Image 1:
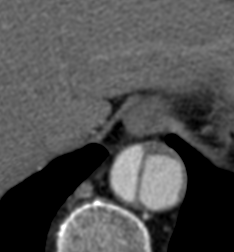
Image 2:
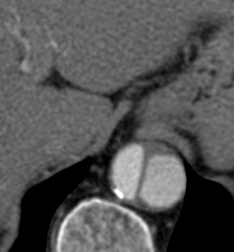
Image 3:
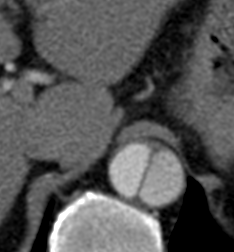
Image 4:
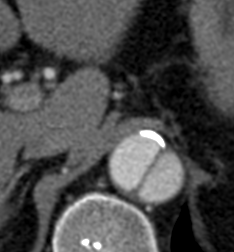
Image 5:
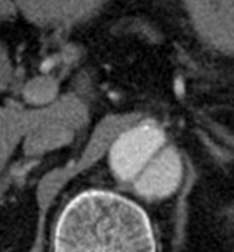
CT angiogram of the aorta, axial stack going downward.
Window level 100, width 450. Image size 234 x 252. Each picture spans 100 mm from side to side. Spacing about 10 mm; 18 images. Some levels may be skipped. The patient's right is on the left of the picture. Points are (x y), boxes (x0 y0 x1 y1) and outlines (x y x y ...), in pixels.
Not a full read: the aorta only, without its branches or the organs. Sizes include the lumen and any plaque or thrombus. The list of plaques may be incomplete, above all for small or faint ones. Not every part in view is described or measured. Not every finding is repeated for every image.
Image 3. Aorta (111 143 180 206): dissection, 30 x 27 mm. True lumen: (128 168), along the right wall. False lumen: (163 181), along the left wall, about 150 HU. Non-calcified wall material: (137 200), on the posterior side; (155 151), on the anterior side.
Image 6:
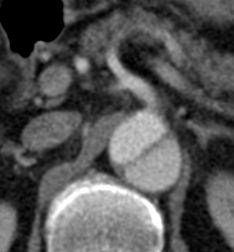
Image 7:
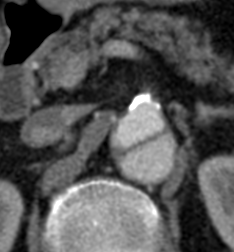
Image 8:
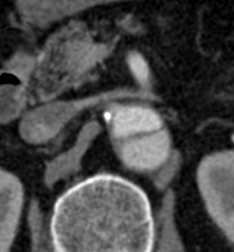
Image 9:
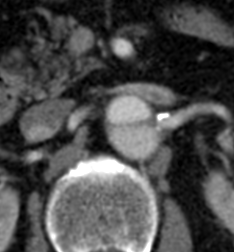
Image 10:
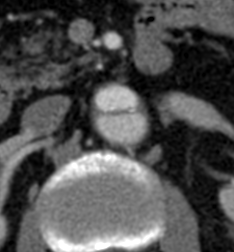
Image 10. Abdominal aorta (97 87 143 141): dissection, about 19 mm wide, cut at a slant. True lumen: (115 98), on the anterior side. False lumen: (120 128), on the posterior side, about 170 HU.
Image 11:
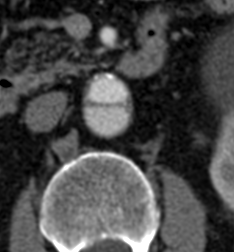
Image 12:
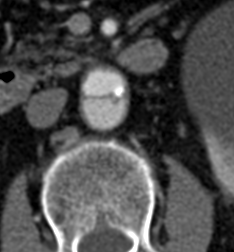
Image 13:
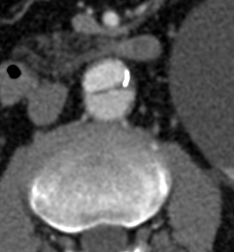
Image 11. Abdominal aorta (84 73 132 133): dissection, 26 x 20 mm. True lumen: (106 92), along the anterior wall. False lumen: (109 120), along the posterior wall, about 170 HU. Non-calcified wall material: (88 104), on the right side; (128 106), on the left side.
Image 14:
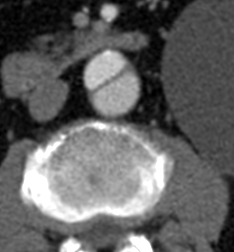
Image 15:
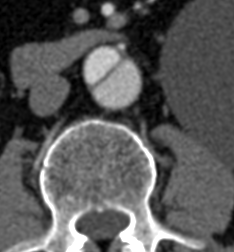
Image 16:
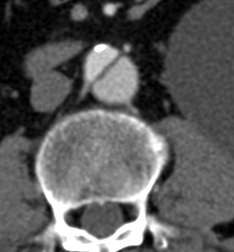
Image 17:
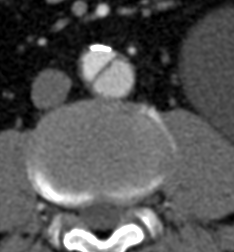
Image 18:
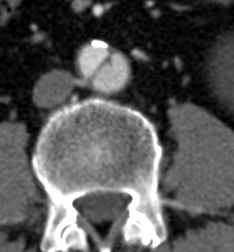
Image 17. Abdominal aorta (82 45 132 98): dissected, with a true and a false lumen, 25 x 19 mm. True lumen: (93 64), along the right anterior wall. False lumen: (116 81), on the left posterior side, near 180 HU. Wall calcification: (98 47), on the anterior side.
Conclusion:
Dissection of the aorta, seen from images 1 to 18, widest on image 1 (short axis about 29 mm). Calcified plaque.